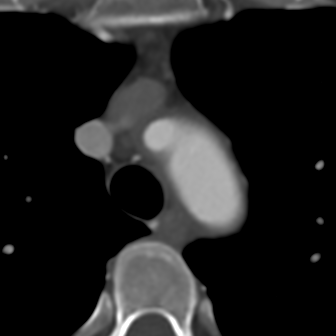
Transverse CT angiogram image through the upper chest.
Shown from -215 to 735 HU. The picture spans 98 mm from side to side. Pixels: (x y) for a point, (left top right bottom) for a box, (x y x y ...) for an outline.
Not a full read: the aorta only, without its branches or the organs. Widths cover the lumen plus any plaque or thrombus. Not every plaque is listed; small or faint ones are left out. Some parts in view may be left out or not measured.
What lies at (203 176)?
Patent lumen of the aortic arch.
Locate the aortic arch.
Outline (159 119 194 126 215 140 238 188 238 212 228 224 203 222 184 203 168 171 168 154 152 150 145 143 145 131).
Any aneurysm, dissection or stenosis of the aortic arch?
Not aneurysmal, dissected or narrowed.
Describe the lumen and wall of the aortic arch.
Patent lumen: near 430 HU.
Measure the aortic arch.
Cut lengthwise, about 16 mm wide.